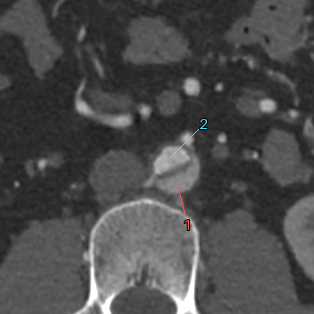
Transverse CT angiography image through the abdomen.
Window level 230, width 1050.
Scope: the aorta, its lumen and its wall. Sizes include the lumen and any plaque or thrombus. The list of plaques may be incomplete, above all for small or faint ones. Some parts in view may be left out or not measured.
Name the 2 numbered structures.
1. False lumen of the abdominal aorta.
2. True lumen of the abdominal aorta.
Dissection of the abdominal aorta.